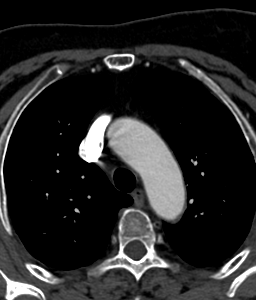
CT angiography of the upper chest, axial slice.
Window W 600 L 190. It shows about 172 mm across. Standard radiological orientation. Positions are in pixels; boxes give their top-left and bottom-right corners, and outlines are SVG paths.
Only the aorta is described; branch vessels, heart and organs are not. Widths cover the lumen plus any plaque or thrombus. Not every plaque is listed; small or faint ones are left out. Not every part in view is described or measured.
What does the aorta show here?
Aortic arch outline M122 119L136 121L149 128L164 144L175 162L183 188V202L180 211L172 218L161 215L153 207L141 174L126 161L110 143V128L114 123Z: single lumen, without aneurysm or stenosis, seen along its length, about 26 mm in width. Contrast-filled lumen: near 310 HU.